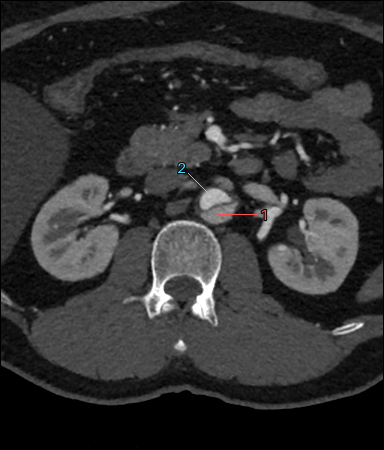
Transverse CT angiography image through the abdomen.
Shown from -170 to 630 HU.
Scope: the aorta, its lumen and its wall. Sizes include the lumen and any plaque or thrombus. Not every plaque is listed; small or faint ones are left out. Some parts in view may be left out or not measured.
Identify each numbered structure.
1. False lumen of the abdominal aorta.
2. True lumen of the abdominal aorta.
Dissection of the abdominal aorta.